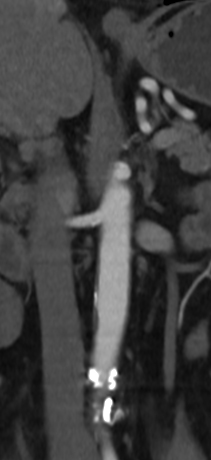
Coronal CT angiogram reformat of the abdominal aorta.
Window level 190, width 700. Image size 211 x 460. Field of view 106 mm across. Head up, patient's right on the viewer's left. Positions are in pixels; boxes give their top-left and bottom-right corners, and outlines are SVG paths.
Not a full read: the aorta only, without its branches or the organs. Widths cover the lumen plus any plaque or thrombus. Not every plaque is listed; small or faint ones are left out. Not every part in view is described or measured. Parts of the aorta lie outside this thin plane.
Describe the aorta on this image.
Abdominal aorta x1=90 y1=185 x2=132 y2=389: no aneurysm, dissection or stenosis, greatest width here about 18 mm. Contrast-filled lumen: outline M111 185H121L128 193L127 288L123 323L111 360V369L107 378L102 381L95 360L100 325L97 292L100 290L101 245L105 231L102 216L103 204Z. Non-calcified wall material: (x=96, y=322); (x=115, y=360); (x=127, y=310). Calcified plaque: (x=94, y=376); (x=114, y=372).